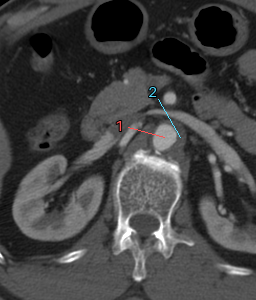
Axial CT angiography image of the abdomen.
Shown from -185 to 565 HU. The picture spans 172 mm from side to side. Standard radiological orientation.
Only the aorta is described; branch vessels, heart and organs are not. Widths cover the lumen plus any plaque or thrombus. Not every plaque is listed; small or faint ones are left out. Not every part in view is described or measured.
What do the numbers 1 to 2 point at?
1. Lumen of the abdominal aorta.
2. Wall thickening in the abdominal aorta.
Non-enhancing wall thickening of the abdominal aorta.